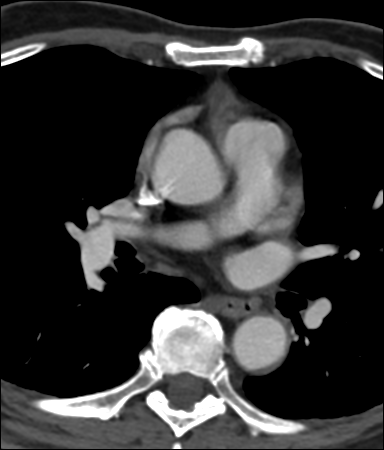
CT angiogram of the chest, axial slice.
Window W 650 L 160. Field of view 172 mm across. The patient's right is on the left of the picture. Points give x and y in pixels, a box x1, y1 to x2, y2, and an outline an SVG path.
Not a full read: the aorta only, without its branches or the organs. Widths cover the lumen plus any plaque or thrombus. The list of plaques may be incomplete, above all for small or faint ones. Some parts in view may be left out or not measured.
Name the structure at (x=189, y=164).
Patent lumen of the ascending aorta.
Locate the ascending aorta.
Outline M174 131L191 132L209 149L221 180V188L213 197L182 203L164 197L156 189V161L165 146V138Z.
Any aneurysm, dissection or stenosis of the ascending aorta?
Not aneurysmal, dissected or narrowed.
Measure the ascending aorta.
Measuring 34 by 29 mm.
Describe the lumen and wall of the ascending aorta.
Patent lumen: about 260 HU.
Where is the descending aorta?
Outline M252 318H272L284 332V356L277 366L267 371H252L246 368L234 353L236 333Z.
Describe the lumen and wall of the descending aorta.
Patent lumen: near 260 HU.
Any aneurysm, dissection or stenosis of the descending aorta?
Single lumen, without aneurysm or stenosis.
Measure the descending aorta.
25 x 23 mm.